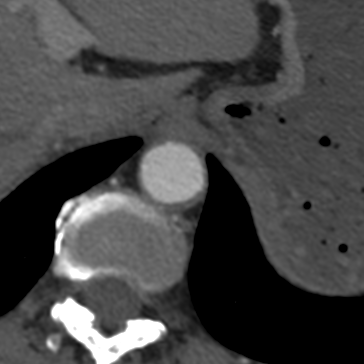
CT angiogram of the aorta, axial slice.
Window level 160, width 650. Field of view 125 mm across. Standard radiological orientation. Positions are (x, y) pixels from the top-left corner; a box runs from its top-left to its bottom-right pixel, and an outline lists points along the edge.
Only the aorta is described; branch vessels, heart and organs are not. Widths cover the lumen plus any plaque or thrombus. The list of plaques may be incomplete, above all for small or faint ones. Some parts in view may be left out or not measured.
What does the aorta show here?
Aorta: outline (164, 144) (184, 146) (204, 160) (208, 185) (196, 203) (170, 207) (160, 203) (146, 189) (142, 181) (144, 158)
- finding: single lumen, without aneurysm or stenosis
- size: about 23 mm across
- non-calcified wall material: outline (200, 190) (204, 195) (196, 203) (176, 206) (178, 200) (186, 200), on the left posterior side